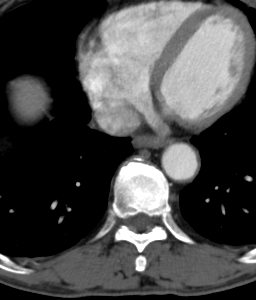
Axial CT angiography image of the chest.
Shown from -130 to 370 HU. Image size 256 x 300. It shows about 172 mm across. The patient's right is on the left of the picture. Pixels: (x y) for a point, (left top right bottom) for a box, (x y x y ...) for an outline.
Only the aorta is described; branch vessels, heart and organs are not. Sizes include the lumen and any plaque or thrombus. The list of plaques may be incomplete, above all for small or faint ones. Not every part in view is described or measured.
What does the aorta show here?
Descending aorta (163 144 200 180): no aneurysm, dissection or stenosis, measuring 26 by 25 mm. Non-calcified plaque or thrombus: (198 157), along the left wall, about 50 HU.